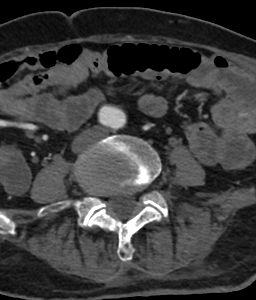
CT angiogram of the abdomen, axial slice.
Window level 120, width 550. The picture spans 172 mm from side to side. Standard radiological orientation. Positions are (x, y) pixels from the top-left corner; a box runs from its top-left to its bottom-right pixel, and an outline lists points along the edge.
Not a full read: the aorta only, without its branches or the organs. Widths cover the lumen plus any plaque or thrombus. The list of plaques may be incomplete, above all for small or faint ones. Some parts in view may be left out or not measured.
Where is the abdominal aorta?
Outline (104, 106) (119, 109) (124, 114) (125, 122) (117, 128) (103, 124) (99, 120) (99, 112).
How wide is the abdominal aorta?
Short axis about 14 mm (oblique cut).
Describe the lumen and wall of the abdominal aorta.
Lumen: near 240 HU.
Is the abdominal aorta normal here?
Not aneurysmal, dissected or narrowed.